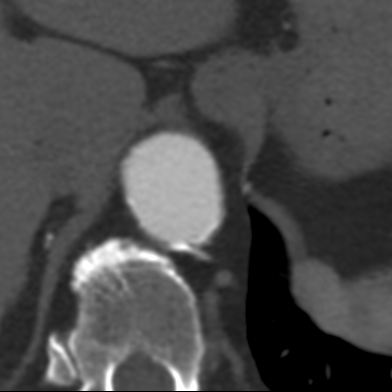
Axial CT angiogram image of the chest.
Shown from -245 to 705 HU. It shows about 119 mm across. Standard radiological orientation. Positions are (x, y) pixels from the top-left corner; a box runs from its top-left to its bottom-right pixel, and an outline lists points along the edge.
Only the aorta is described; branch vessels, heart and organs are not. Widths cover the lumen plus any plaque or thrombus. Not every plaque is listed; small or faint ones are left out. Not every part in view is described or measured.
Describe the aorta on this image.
Descending aorta: (122, 133)-(223, 252)
- finding: single lumen, without dissection or stenosis; this cut does not show the true width
- size: about 29 mm wide, cut at a slant
- patent lumen: about 420 HU
- calcified plaque: (182, 246), along the posterior wall